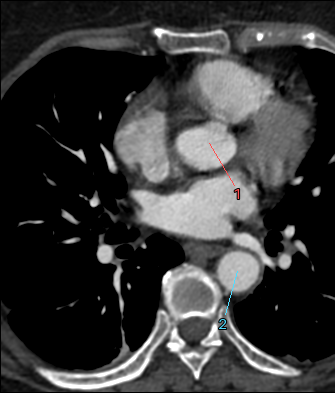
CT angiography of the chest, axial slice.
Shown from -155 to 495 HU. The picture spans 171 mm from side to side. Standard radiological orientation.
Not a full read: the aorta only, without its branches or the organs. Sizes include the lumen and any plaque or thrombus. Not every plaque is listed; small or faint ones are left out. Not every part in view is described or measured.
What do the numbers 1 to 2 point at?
1. Contrast-filled lumen of the proximal ascending aorta.
2. Contrast-filled lumen of the descending thoracic aorta.
No aneurysm, dissection or stenosis here.